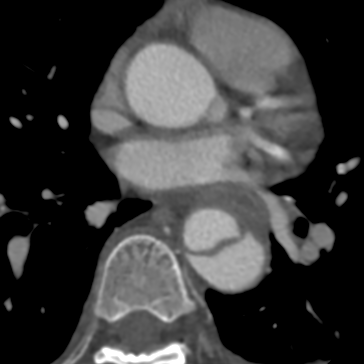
Transverse CT angiography image through the chest.
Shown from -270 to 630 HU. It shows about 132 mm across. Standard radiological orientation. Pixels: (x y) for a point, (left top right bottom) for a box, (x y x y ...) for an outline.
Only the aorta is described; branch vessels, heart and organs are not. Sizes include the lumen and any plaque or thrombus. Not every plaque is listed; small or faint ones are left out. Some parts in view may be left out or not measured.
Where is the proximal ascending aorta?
Outline (151 45 175 46 206 69 219 103 214 114 203 114 187 125 168 127 147 121 132 108 127 97 127 71 134 58).
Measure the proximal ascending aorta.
Measuring 34 by 28 mm.
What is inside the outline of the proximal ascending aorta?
Contrast-filled lumen: near 340 HU.
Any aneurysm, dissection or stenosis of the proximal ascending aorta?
Not aneurysmal, dissected or narrowed.
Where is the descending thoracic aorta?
Outline (202 209 224 211 241 232 247 233 261 247 261 266 257 275 240 288 216 286 190 262 190 251 184 243 186 223).
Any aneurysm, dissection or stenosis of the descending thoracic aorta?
Dissection, with two lumens.
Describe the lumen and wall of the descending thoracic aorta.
True lumen: outline (202 209 218 209 229 215 235 221 238 234 222 238 207 249 190 249 184 243 186 223), on the right anterior side. False lumen: (235 266), along the left posterior wall, near 330 HU.
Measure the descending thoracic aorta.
Measuring 32 by 23 mm.
The ascending aorta is spared here and on the rest of the scan: Stanford type B.